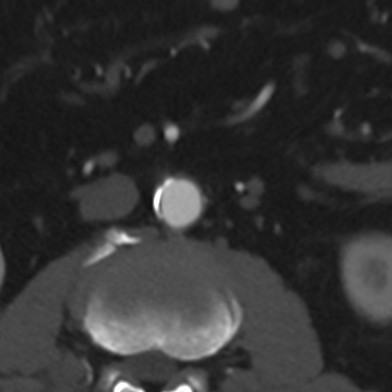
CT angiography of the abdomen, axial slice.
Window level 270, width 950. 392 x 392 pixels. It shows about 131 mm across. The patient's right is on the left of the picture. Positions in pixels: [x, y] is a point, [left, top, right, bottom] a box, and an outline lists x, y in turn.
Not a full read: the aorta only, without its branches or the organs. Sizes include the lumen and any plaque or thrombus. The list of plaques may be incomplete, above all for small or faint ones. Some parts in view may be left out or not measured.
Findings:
Abdominal aorta outline [166, 181, 186, 181, 199, 194, 197, 215, 180, 226, 172, 226, 154, 210, 154, 193]: single lumen, without aneurysm or stenosis, 16 x 15 mm. Lumen: near 410 HU. Wall calcification: [156, 200], along the right wall.
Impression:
No aneurysm, dissection or stenosis here. Atherosclerosis, with calcified plaque.